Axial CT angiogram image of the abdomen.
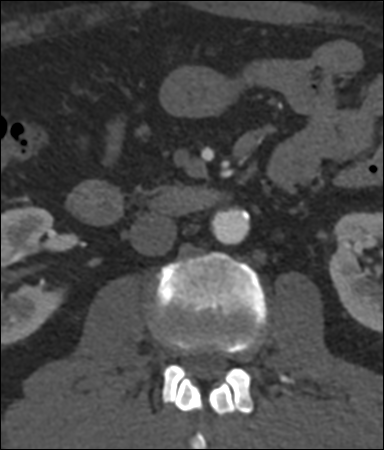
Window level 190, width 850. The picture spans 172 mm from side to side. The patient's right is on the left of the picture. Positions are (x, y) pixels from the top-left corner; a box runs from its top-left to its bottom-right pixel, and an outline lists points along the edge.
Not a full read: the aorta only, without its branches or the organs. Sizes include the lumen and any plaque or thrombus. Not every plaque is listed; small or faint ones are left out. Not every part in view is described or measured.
Findings:
Abdominal aorta (215, 209)-(248, 242): no aneurysm, dissection or stenosis, measuring 17 by 14 mm. Wall calcification: (245, 215), on the left anterior side.
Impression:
No aneurysm, dissection or stenosis here. Atherosclerosis, with calcified plaque.